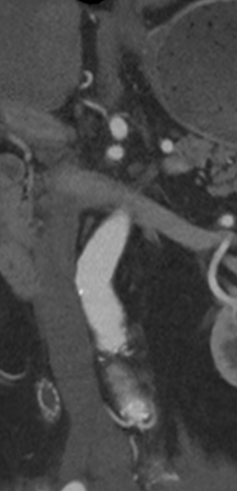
CT angiogram of the abdomen, coronal view.
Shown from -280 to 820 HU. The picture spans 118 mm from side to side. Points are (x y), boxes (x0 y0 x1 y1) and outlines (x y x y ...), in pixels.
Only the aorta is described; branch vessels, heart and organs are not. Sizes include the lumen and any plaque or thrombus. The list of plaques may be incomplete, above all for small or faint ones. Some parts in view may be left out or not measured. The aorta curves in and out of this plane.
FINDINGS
Abdominal aorta outline (116 215 126 216 127 229 108 285 120 310 125 313 119 325 128 328 124 335 128 336 129 342 121 344 127 346 121 352 108 355 109 351 100 347 82 296 77 294 76 275 78 261 89 241 106 221): no aneurysm, dissection or stenosis, cut off-center by this plane. Wall calcification: (80 291).
Summary:
No aneurysm, dissection or stenosis here. Atherosclerosis, with calcified plaque.